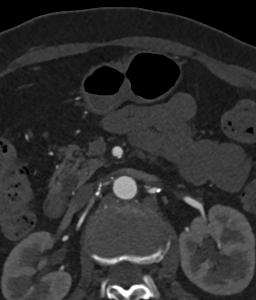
CT angiography of the abdomen, axial slice.
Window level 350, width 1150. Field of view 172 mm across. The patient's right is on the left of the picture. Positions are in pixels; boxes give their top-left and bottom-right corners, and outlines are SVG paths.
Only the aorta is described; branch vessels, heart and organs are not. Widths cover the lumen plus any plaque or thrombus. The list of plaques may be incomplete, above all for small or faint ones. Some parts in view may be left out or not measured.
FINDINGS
Abdominal aorta x1=113 y1=176 x2=136 y2=199: not aneurysmal, dissected or narrowed, about 17 mm across.
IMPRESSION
No aneurysm, dissection or stenosis here.